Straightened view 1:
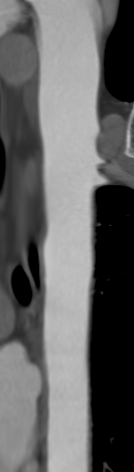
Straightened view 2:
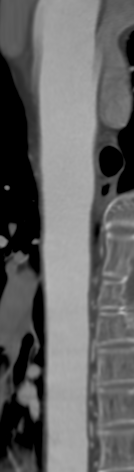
CT angiogram: the aorta straightened along its center line, two perpendicular views.
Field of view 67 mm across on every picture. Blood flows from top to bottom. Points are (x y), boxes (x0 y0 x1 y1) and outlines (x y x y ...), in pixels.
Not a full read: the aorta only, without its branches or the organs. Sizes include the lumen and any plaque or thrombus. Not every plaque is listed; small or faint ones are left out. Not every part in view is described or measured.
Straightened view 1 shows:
Aorta from the ascending part to the descending thoracic part (29 0 105 471): normal, up to about 28 mm wide on this picture.
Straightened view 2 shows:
Aorta from the ascending part to the descending thoracic part (37 0 97 471): unremarkable, greatest width here about 28 mm.
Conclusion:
Normal aorta here.